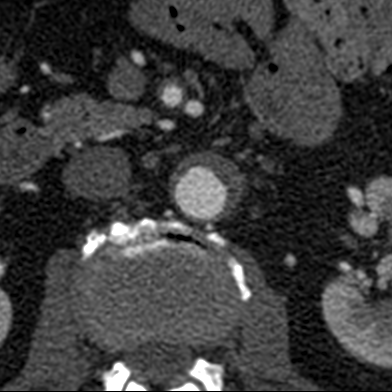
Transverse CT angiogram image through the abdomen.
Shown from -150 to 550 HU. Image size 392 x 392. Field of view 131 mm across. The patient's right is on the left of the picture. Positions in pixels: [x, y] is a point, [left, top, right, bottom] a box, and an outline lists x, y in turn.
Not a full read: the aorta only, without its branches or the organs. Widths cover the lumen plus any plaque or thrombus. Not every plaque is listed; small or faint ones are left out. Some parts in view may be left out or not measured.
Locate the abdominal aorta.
[170, 154, 239, 223].
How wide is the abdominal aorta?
24 x 24 mm.
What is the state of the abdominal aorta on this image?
Dissected, with a true and a false lumen.
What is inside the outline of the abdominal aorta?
True lumen: outline [196, 166, 207, 168, 225, 186, 223, 205, 211, 217, 194, 217, 176, 201, 176, 184]. False lumen: [223, 170], along the left anterior wall, about 50 HU.